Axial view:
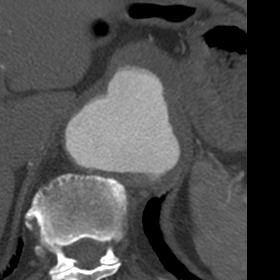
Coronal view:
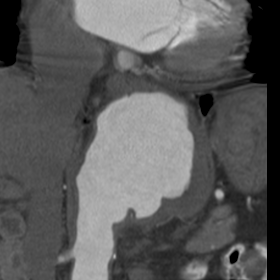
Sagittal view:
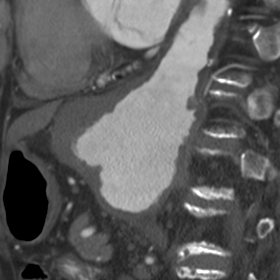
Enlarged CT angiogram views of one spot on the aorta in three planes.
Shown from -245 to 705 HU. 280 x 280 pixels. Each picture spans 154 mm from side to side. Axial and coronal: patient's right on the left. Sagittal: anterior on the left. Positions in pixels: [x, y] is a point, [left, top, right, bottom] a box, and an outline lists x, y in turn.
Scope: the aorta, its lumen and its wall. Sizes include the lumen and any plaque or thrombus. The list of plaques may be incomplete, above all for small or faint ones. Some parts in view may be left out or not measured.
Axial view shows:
Aorta: outline [121, 69, 142, 69, 166, 80, 182, 100, 188, 118, 187, 141, 176, 162, 159, 176, 143, 182, 124, 182, 107, 176, 93, 166, 84, 166, 79, 163, 67, 149, 68, 124, 78, 113, 81, 102, 91, 86, 107, 74]
- finding: aneurysmal
- size: 66 x 62 mm
- contrast-filled lumen: outline [124, 69, 150, 73, 161, 84, 167, 122, 179, 152, 176, 162, 163, 172, 122, 172, 85, 166, 67, 149, 69, 122, 91, 102, 105, 98, 109, 83, 116, 73], about 370 HU
- non-calcified wall material: outline [113, 72, 115, 74, 107, 85, 106, 96, 91, 101, 81, 108, 81, 102, 91, 86], on the right anterior side; outline [105, 170, 115, 170, 122, 173, 147, 171, 154, 174, 155, 177, 143, 182, 124, 182, 107, 176, 104, 173], on the posterior side; outline [157, 75, 173, 87, 182, 100, 188, 118, 188, 136, 182, 153, 179, 151, 179, 145, 168, 122, 167, 107, 162, 96, 162, 84, 156, 77], on the left side
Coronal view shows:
Aorta from the diaphragm to the abdominal part: outline [142, 87, 168, 91, 194, 115, 207, 135, 208, 156, 203, 164, 211, 184, 194, 212, 169, 214, 152, 225, 118, 227, 112, 247, 75, 247, 72, 222, 76, 203, 75, 182, 95, 138, 98, 117, 121, 96]
- finding: aneurysm
- size: greatest width here about 62 mm
- contrast-filled lumen: [140, 151]
- non-calcified wall material: [76, 216]; [190, 197]
Abdominal aorta: outline [74, 248, 112, 248, 112, 254, 115, 256, 107, 262, 107, 279, 73, 279, 76, 261, 72, 255]
- finding: single lumen, without aneurysm or stenosis
- size: greatest width here about 17 mm
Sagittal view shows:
Descending thoracic aorta: outline [199, 0, 228, 0, 229, 3, 230, 13, 222, 19, 223, 31, 221, 41, 215, 48, 213, 65, 208, 65, 204, 71, 181, 69, 180, 71, 157, 71, 155, 73, 155, 66, 161, 64, 173, 45, 179, 29, 185, 21, 184, 18]
- finding: no aneurysm, dissection or stenosis
- size: cut off-center by this plane
- contrast-filled lumen: [191, 45]
- non-calcified wall material: [218, 31]
- wall calcification: [229, 11]
Aorta from the descending thoracic part to the abdominal part: outline [152, 70, 155, 70, 155, 74, 181, 70, 203, 72, 200, 85, 202, 100, 192, 131, 186, 137, 192, 160, 186, 178, 188, 182, 155, 205, 152, 220, 134, 220, 115, 215, 104, 208, 79, 169, 76, 139, 77, 132, 99, 114, 104, 114, 126, 90]
- finding: aneurysmal dilatation
- size: up to about 57 mm wide on this picture
- contrast-filled lumen: [140, 142]
- non-calcified wall material: [92, 175]; [181, 170]
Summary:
Aneurysm of the descending thoracic aorta and abdominal aorta. Calcified plaque and non-calcified plaque or thrombus.